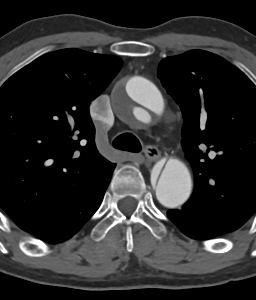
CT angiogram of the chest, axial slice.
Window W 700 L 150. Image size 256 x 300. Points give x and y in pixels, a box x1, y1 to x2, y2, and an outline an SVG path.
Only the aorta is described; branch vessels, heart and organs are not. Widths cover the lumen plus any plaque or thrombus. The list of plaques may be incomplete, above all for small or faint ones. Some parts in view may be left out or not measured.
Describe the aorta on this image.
Ascending aorta: x1=111 y1=75 x2=164 y2=128
- finding: dissection
- patent lumen: outline M135 106L141 107L147 111L149 116L147 121H143L134 116L133 107Z, on the posterior side; outline M135 75L149 80L160 92L164 103L163 111L160 115H157L153 111L136 102L127 94L123 83L126 78L127 79Z, along the left anterior wall
- non-calcified plaque or thrombus: outline M121 80L122 89L127 98L136 104L131 107V115L133 117L143 122H147L150 118L148 111L156 116H160V119L151 127H136L135 125L124 122L118 116L112 104L111 93L115 85Z, on the right posterior side, about 40 HU
Descending aorta: x1=145 y1=157 x2=191 y2=208
- finding: dissected, with a true and a false lumen
- true lumen: outline M164 157H168V160L161 179L158 182L159 184L157 190L155 191L152 188L150 171L156 163Z, on the right anterior side, near 320 HU
- false lumen: outline M170 157H175L185 165L191 179L190 193L178 208L167 207L163 205L156 197V193Z, about 310 HU
Stanford type A dissection, since it involves the ascending aorta.